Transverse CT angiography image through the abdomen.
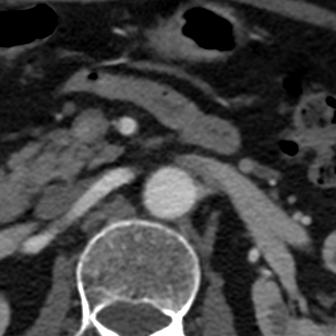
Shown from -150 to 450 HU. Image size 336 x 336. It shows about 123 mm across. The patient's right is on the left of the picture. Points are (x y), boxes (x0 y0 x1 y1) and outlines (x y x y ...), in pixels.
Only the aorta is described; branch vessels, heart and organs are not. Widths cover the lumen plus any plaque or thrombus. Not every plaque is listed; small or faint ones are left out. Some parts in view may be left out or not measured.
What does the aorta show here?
Abdominal aorta: (145 170 196 216)
- finding: no aneurysm, dissection or stenosis
- size: about 18 mm across